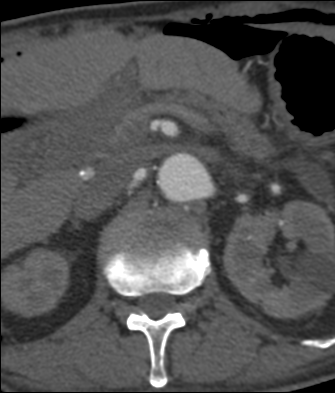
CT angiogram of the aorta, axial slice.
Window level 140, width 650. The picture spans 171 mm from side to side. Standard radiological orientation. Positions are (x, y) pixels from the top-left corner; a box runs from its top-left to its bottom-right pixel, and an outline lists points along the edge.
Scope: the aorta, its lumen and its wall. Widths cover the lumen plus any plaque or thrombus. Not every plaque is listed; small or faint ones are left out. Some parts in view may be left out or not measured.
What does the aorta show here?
Aorta (157, 153)-(210, 202): single lumen, without aneurysm or stenosis, measuring 28 by 25 mm. Contrast-filled lumen: about 250 HU.